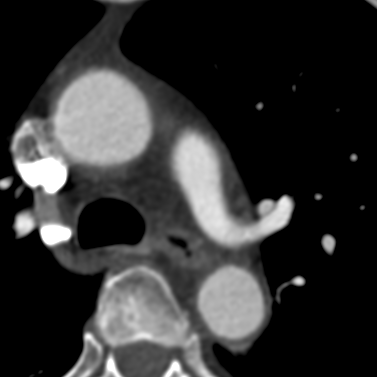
CT angiography of the chest, axial slice.
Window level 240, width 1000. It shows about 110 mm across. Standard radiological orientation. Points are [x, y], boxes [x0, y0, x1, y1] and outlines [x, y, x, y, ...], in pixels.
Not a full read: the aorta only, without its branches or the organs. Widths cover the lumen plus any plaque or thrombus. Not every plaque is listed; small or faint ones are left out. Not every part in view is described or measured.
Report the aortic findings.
Ascending aorta [52, 72, 150, 165]: normal, about 28 mm across.
Descending aorta [197, 267, 263, 337]: unremarkable, diameter about 20 mm.